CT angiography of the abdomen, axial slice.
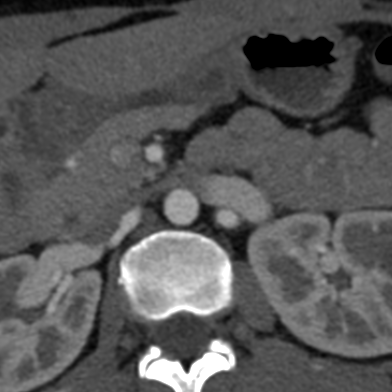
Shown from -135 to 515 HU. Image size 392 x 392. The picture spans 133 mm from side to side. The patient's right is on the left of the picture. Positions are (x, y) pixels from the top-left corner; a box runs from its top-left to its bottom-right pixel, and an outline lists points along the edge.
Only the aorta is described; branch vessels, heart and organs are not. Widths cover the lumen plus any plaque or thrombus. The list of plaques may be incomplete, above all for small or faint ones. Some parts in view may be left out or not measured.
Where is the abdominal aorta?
(165, 190)-(196, 223).
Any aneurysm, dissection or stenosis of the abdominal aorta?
Normal.
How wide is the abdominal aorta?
About 11 mm across.
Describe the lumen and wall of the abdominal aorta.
Patent lumen: about 270 HU.